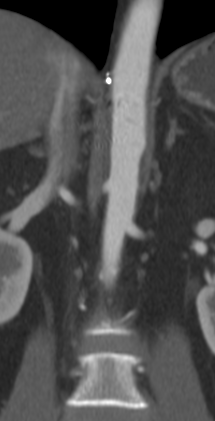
CT angiogram of the abdomen, coronal view.
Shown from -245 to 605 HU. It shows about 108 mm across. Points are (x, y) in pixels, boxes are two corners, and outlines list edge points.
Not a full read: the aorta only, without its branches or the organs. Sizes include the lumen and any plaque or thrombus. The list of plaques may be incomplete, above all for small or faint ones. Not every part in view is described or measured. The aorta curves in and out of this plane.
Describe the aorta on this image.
Aorta from the descending thoracic part to the abdominal part outline (137, 0) (157, 0) (156, 23) (149, 49) (143, 104) (145, 140) (138, 158) (136, 190) (130, 218) (134, 230) (123, 234) (115, 272) (113, 275) (106, 275) (104, 233) (110, 195) (104, 186) (111, 172) (113, 78) (115, 76) (113, 72) (126, 26): no aneurysm, dissection or stenosis, cut off-center by this plane.